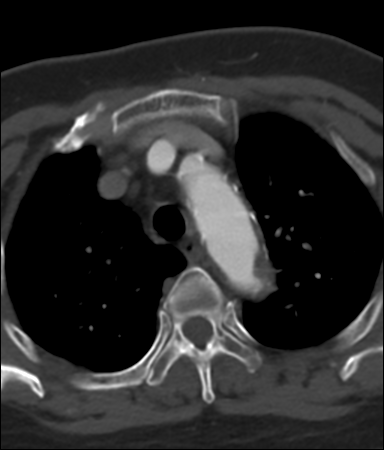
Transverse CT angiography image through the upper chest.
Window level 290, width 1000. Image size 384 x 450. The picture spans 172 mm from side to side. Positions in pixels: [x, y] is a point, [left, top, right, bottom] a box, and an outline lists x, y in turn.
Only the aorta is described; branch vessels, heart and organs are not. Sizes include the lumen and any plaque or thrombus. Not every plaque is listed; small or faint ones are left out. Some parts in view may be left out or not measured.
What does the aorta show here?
[{"segment": "aortic arch", "location": "outline [194, 153, 203, 153, 207, 157, 207, 163, 234, 184, 240, 202, 254, 215, 251, 224, 257, 242, 257, 251, 252, 263, 252, 274, 257, 279, 254, 288, 234, 284, 210, 252, 200, 245, 200, 232, 188, 206, 188, 191, 179, 178, 180, 165]", "finding": "not aneurysmal, dissected or narrowed", "size": "seen along its length, about 24 mm in width", "contrast-filled lumen": "near 480 HU", "wall calcification": "[252, 216]"}]